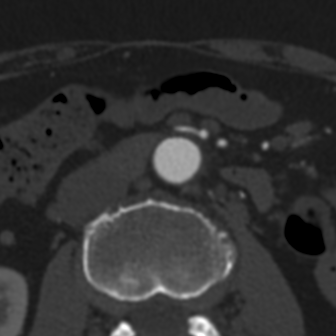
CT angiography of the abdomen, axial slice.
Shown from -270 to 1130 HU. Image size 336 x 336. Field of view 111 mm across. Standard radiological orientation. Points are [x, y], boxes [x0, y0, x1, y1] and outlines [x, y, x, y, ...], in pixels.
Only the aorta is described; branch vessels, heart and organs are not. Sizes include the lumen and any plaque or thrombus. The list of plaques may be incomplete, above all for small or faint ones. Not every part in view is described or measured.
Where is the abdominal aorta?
[154, 137, 200, 182].
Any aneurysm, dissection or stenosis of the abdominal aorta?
Not aneurysmal, dissected or narrowed.
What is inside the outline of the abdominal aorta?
Lumen: about 630 HU.
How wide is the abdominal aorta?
Diameter about 16 mm.